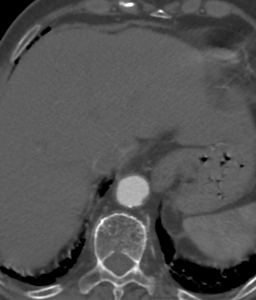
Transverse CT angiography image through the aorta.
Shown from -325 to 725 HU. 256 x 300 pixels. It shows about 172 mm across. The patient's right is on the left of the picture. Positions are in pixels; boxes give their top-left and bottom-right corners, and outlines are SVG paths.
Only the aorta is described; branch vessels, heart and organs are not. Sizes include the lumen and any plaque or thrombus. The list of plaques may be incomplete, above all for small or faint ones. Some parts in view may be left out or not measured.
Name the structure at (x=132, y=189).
Patent lumen of the aorta.
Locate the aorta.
x1=113 y1=173 x2=149 y2=207.
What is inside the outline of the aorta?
Patent lumen: about 390 HU. Calcified plaque: (x=130, y=205), along the posterior wall.
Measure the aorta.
25 x 23 mm.
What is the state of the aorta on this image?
Not aneurysmal, dissected or narrowed.